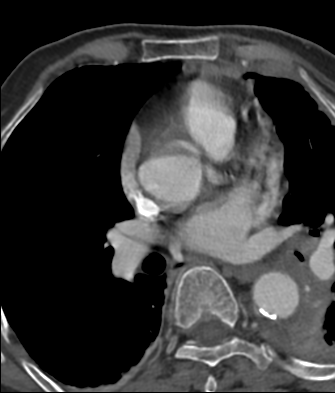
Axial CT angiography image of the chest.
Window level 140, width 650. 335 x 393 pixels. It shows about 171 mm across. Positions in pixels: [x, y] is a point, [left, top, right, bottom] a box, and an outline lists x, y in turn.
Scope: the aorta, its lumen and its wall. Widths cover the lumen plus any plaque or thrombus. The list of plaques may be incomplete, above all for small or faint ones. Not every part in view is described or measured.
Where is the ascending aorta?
Outline [162, 156, 191, 157, 198, 162, 198, 192, 192, 198, 175, 205, 165, 205, 140, 182, 139, 169, 146, 162].
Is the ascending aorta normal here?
Not aneurysmal, dissected or narrowed.
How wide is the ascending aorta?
32 x 26 mm.
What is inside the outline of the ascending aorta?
Patent lumen: near 240 HU.
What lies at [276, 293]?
Patent lumen of the descending thoracic aorta.
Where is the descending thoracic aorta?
Outline [269, 270, 286, 271, 299, 284, 298, 308, 289, 317, 282, 320, 265, 319, 253, 308, 250, 301, 250, 288, 253, 282, 263, 272].
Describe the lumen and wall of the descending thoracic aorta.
Patent lumen: [276, 293], about 240 HU. Wall calcification: [273, 316], on the posterior side.
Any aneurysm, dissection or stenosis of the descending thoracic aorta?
No aneurysm, dissection or stenosis.
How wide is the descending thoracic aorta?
Diameter about 26 mm.